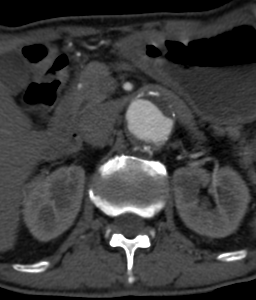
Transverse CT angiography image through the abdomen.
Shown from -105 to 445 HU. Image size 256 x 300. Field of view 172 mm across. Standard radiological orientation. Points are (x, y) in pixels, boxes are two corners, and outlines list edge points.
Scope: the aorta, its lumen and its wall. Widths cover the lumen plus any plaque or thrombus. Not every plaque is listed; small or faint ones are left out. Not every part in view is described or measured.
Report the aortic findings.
[{"segment": "abdominal aorta", "location": "outline (149, 92) (156, 92) (169, 104) (175, 115) (175, 120) (171, 125) (167, 138) (154, 149) (153, 153) (151, 155) (142, 155) (139, 147) (126, 133) (125, 121) (131, 102) (139, 94) (146, 94)", "finding": "aneurysmal", "size": "measuring 41 by 32 mm", "lumen": "outline (135, 99) (138, 100) (135, 103) (136, 105) (149, 101) (164, 117) (172, 120) (170, 131) (166, 139) (156, 142) (152, 140) (146, 141) (137, 137) (129, 130) (126, 114) (131, 102), near 240 HU", "non-calcified plaque or thrombus": "(139, 142), on the right posterior side; (165, 108), on the left anterior side"}]